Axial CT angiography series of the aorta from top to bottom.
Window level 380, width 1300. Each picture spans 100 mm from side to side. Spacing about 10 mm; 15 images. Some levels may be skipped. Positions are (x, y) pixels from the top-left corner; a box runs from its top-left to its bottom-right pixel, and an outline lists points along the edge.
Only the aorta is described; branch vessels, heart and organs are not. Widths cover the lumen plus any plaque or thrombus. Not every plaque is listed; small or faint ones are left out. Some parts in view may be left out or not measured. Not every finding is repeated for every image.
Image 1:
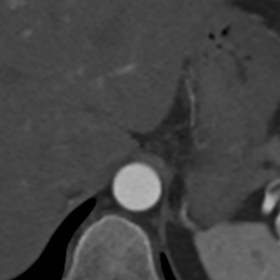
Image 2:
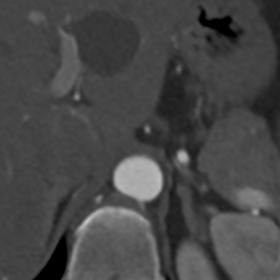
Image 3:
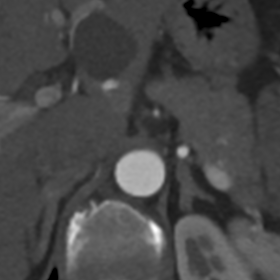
Image 1. Aorta outline (131, 163) (148, 165) (160, 181) (158, 199) (145, 209) (129, 209) (114, 194) (116, 175): normal, 17 x 17 mm.
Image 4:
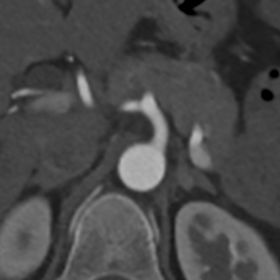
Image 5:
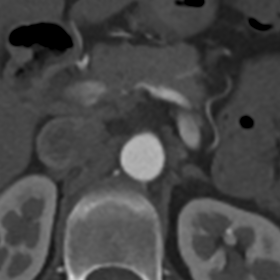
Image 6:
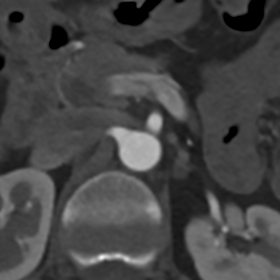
Image 6. Abdominal aorta outline (121, 130) (152, 132) (160, 144) (160, 158) (146, 170) (129, 168) (119, 156) (117, 134): normal, 17 x 14 mm.
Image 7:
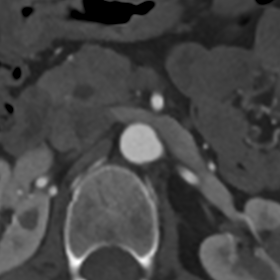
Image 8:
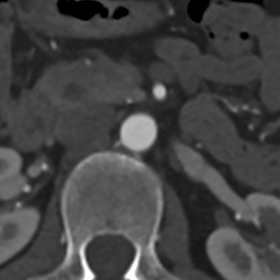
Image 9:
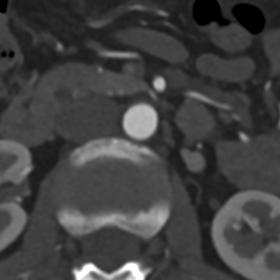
Image 9. Abdominal aorta outline (137, 103) (146, 103) (156, 111) (156, 128) (146, 138) (133, 138) (123, 128) (123, 115): normal, measuring 13 by 12 mm.
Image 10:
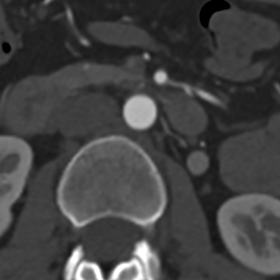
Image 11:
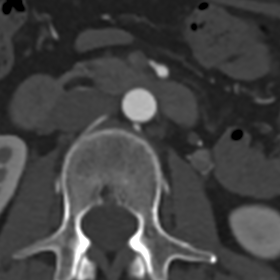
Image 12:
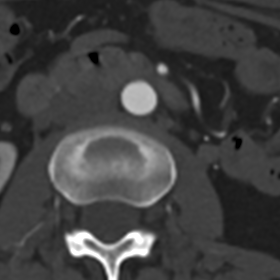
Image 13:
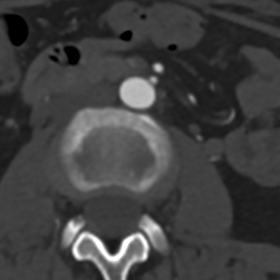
Image 12. Abdominal aorta outline (135, 81) (144, 81) (156, 94) (156, 104) (146, 114) (133, 114) (121, 102) (123, 89): normal, 13 x 12 mm.
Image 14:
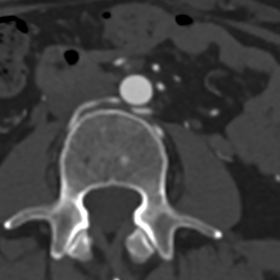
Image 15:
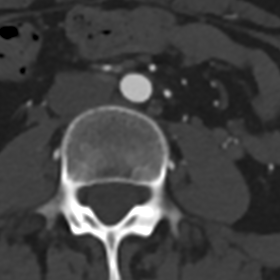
Image 14. Abdominal aorta outline (129, 75) (142, 75) (150, 83) (148, 101) (131, 104) (121, 96) (119, 85): normal, diameter about 11 mm.
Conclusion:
Normal aorta on these images.